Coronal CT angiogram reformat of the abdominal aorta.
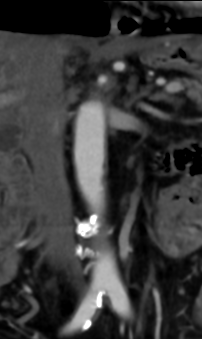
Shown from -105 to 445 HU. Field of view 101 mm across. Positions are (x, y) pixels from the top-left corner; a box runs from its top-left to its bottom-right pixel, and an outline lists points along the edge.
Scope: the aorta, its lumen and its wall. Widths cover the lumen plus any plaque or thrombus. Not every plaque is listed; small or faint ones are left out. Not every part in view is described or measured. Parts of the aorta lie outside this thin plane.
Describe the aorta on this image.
Abdominal aorta outline (89, 101) (99, 101) (104, 109) (107, 189) (102, 197) (102, 206) (99, 210) (93, 210) (86, 197) (82, 195) (72, 165) (73, 141) (76, 134) (74, 124) (81, 105): not aneurysmal, dissected or narrowed, greatest width here about 17 mm.
Abdominal aorta outline (96, 245) (110, 247) (108, 251) (114, 260) (118, 277) (131, 300) (131, 305) (102, 307) (102, 311) (95, 311) (92, 317) (78, 305) (88, 293) (93, 280) (93, 262) (99, 251): no aneurysm, dissection or stenosis, up to about 16 mm wide on this picture. Non-calcified plaque or thrombus: (106, 300), about 50 HU. Calcified plaque: (99, 303).